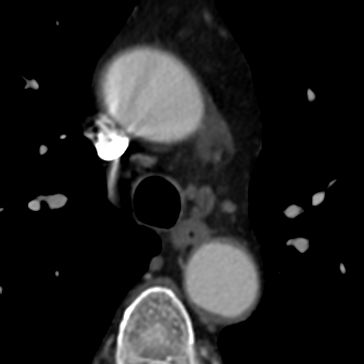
Axial CT angiography image of the chest.
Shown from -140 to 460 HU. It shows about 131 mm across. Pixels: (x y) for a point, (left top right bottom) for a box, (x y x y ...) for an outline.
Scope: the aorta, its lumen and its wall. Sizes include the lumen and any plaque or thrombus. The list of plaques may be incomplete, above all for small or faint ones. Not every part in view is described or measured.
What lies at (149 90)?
Lumen of the ascending aorta.
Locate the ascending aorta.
(102 48 202 142).
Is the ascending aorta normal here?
No aneurysm, dissection or stenosis.
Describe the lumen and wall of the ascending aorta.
Lumen: near 250 HU.
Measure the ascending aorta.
About 31 mm wide, cut at a slant.
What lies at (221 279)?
Lumen of the descending aorta.
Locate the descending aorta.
(186 241 256 322).
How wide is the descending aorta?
Diameter about 27 mm.
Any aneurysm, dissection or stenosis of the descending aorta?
Single lumen, without aneurysm or stenosis.
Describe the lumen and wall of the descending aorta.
Lumen: about 240 HU. Non-calcified plaque or thrombus: (212 317), on the posterior side, about 50 HU.